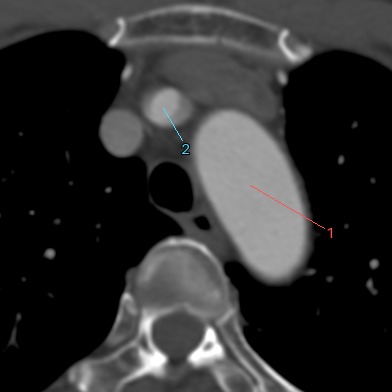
Transverse CT angiogram image through the upper chest.
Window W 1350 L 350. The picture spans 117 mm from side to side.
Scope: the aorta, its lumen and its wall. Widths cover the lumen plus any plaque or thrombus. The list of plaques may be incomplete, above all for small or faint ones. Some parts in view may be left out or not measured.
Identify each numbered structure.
1. Lumen of the aortic arch.
2. Branch artery.
In the parts described, normal aorta here.